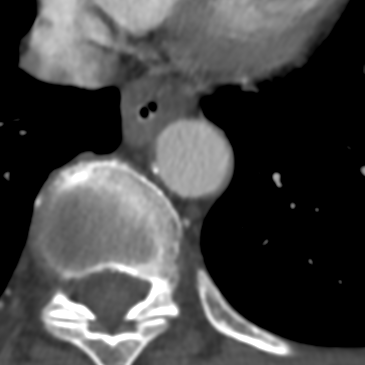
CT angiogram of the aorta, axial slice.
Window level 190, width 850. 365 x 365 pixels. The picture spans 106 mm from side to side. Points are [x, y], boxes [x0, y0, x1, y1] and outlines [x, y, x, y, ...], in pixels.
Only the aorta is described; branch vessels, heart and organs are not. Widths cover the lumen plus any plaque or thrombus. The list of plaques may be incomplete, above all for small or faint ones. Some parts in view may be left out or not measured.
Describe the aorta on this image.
Aorta [151, 121, 228, 196]: no aneurysm, dissection or stenosis, about 22 mm across. Patent lumen: near 310 HU. Wall calcification: [155, 170], on the right side.